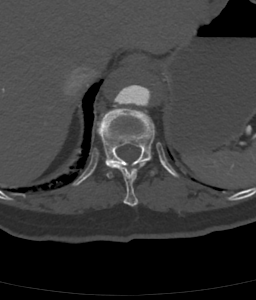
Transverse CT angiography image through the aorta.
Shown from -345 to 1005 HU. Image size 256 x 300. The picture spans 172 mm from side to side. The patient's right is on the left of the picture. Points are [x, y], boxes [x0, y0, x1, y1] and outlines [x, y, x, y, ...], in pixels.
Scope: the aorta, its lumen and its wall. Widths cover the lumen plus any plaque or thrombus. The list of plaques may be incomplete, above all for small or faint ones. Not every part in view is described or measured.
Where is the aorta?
[104, 65, 162, 105].
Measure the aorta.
About 27 mm wide, cut at a slant.
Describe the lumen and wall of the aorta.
True lumen: outline [131, 85, 139, 85, 149, 91, 150, 95, 146, 105, 122, 103, 121, 101, 118, 103, 114, 101, 123, 88], along the posterior wall. False lumen: [144, 77], near 80 HU.
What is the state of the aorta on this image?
Dissection, with two lumens.